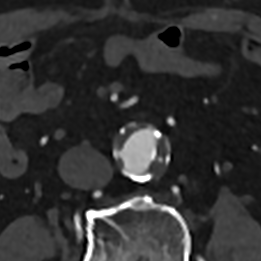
Transverse CT angiography image through the abdomen.
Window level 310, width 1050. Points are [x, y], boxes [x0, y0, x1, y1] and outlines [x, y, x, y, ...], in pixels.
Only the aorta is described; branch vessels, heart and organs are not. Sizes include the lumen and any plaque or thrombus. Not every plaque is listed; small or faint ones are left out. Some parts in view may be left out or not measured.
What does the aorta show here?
[{"segment": "abdominal aorta", "location": "[115, 124, 167, 178]", "finding": "stenosis", "patent lumen": "[138, 151], taking 40% of the vessel's area, about 500 HU", "non-calcified plaque or thrombus": "[153, 169], on the left posterior side, about 20 HU", "calcified plaque": "[143, 178], on the posterior side; [153, 154], along the left wall; [157, 134], along the left anterior wall"}]